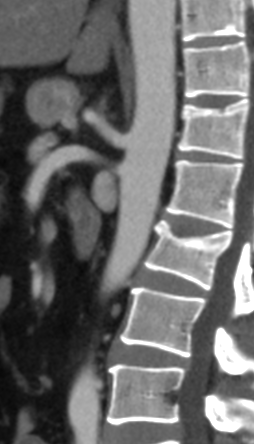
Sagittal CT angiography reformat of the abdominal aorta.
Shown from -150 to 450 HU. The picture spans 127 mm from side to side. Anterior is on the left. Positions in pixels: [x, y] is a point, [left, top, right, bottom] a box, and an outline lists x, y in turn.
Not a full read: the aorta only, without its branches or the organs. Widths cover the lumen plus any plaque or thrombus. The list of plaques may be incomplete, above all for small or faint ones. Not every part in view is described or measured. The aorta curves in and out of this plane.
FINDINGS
Aorta from the descending thoracic part to the abdominal part outline [131, 0, 174, 2, 170, 37, 172, 131, 143, 247, 124, 276, 120, 280, 111, 280, 109, 267, 117, 247, 124, 197, 119, 168, 129, 152, 120, 143, 122, 136, 129, 134, 134, 127, 139, 98]: normal, greatest width here about 20 mm.
Abdominal aorta [71, 378, 97, 427]: normal, up to about 14 mm wide on this picture.
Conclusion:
Normal aorta here.